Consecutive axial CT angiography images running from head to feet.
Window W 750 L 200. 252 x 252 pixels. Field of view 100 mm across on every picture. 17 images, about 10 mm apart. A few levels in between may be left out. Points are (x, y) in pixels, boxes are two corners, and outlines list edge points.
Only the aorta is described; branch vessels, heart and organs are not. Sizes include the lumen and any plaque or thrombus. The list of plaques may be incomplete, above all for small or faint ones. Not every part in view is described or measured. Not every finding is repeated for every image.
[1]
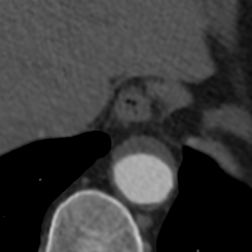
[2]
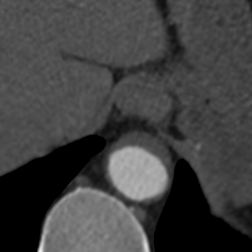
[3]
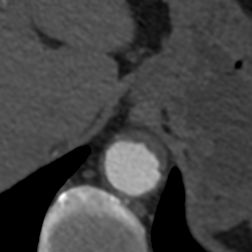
Image 3. Aorta outline (119, 133) (149, 133) (166, 149) (167, 177) (160, 186) (140, 194) (128, 194) (107, 178) (102, 163) (102, 150): non-enhancing wall thickening beside the lumen, measuring 27 by 25 mm. Lumen: (131, 168), 70% of the cross-section. Wall thickening: (154, 146), along the left anterior wall.
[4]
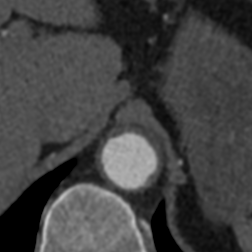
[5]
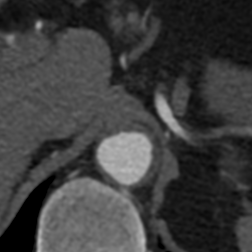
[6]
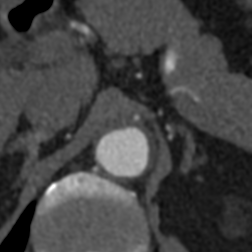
Image 5. Aorta outline (121, 124) (150, 126) (157, 133) (162, 146) (162, 164) (151, 176) (137, 184) (123, 184) (114, 179) (97, 158) (97, 148): non-enhancing thickening of the wall, measuring 26 by 24 mm. Lumen: (126, 157), taking 70% of the vessel's area. Wall thickening: (156, 153), along the left anterior wall.
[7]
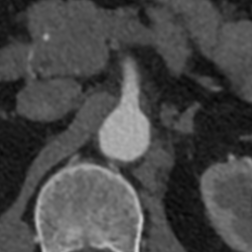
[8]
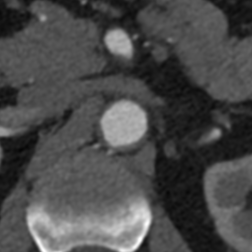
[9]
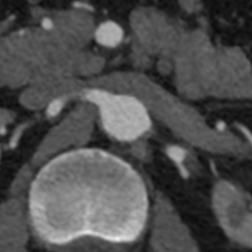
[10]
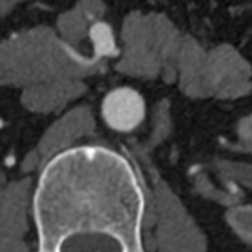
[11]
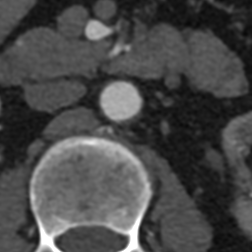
Image 8. Abdominal aorta outline (121, 101) (133, 102) (142, 109) (145, 113) (145, 130) (135, 142) (111, 145) (104, 138) (101, 118) (113, 104): single lumen, without aneurysm or stenosis, 19 x 17 mm.
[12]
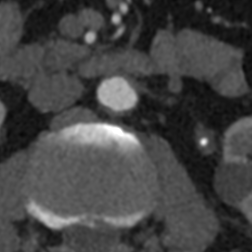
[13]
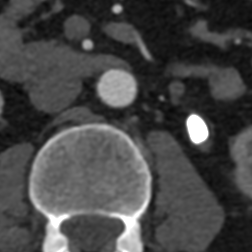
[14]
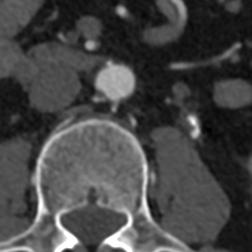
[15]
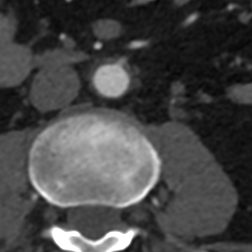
Image 15. Abdominal aorta outline (103, 65) (120, 65) (127, 74) (127, 87) (117, 96) (103, 95) (94, 84) (94, 76): not aneurysmal, dissected or narrowed, 14 x 13 mm.
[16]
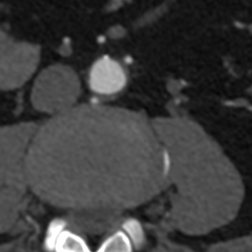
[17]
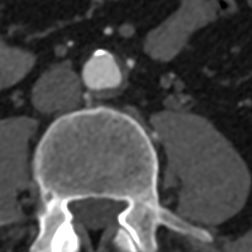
Image 16. Abdominal aorta outline (101, 58) (116, 62) (125, 76) (125, 83) (111, 93) (99, 93) (91, 86) (92, 67): not aneurysmal, dissected or narrowed, diameter about 14 mm.
Conclusion:
Non-enhancing wall thickening of the descending thoracic aorta, seen from images 1 to 6. Calcified plaque.